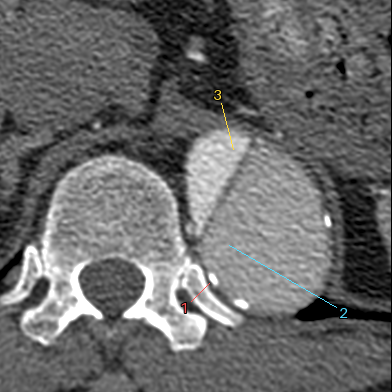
CT angiography of the aorta, axial slice.
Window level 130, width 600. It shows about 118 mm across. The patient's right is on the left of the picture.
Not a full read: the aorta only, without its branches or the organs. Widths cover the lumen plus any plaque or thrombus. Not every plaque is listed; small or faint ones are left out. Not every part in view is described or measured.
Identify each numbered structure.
1. Calcified plaque in the aorta.
2. False lumen of the aorta.
3. True lumen of the aorta.
Dissection of the aorta. Aortic wall calcification.